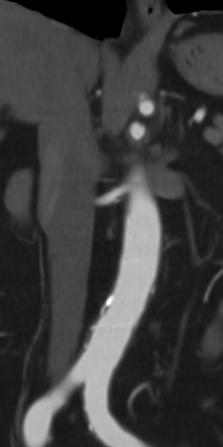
Coronal CT angiography reformat of the abdominal aorta.
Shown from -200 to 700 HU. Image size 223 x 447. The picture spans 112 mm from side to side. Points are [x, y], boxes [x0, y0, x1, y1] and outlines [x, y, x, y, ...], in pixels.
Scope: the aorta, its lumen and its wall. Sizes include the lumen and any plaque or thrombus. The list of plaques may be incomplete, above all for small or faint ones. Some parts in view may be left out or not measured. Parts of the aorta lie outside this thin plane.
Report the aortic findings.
[{"segment": "abdominal aorta", "location": "outline [135, 171, 145, 177, 158, 209, 161, 245, 153, 295, 147, 300, 111, 374, 106, 393, 84, 385, 68, 372, 82, 354, 91, 324, 98, 319, 100, 307, 115, 285, 128, 208, 128, 194, 120, 187]", "finding": "no aneurysm, dissection or stenosis", "size": "up to about 20 mm wide on this picture", "wall calcification": "[109, 301]"}]